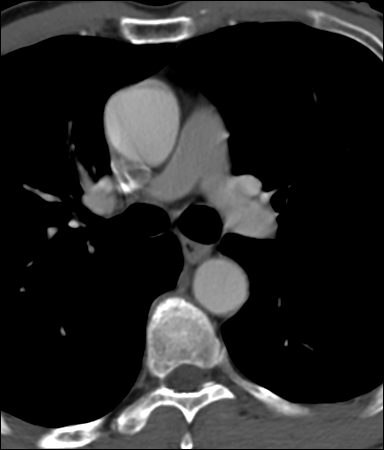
CT angiography of the chest, axial slice.
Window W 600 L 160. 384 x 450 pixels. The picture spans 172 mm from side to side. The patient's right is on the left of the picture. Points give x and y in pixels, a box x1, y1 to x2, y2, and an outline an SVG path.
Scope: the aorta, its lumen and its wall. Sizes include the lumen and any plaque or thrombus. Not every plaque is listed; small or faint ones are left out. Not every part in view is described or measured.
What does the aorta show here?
Ascending aorta x1=107 y1=84 x2=177 y2=161: no aneurysm, dissection or stenosis, diameter about 33 mm.
Descending thoracic aorta x1=195 y1=261 x2=243 y2=311: not aneurysmal, dissected or narrowed, about 23 mm across.